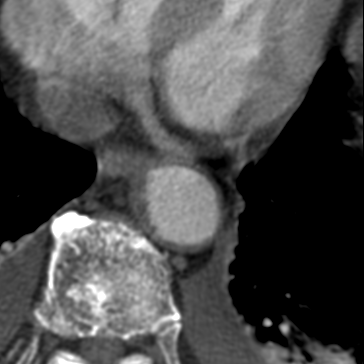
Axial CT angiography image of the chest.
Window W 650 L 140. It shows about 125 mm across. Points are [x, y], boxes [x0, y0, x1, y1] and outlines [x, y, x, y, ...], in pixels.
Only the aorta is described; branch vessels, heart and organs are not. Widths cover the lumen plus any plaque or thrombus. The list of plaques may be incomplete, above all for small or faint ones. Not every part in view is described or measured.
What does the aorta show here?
[{"segment": "descending thoracic aorta", "location": "[148, 166, 215, 243]", "finding": "not aneurysmal, dissected or narrowed", "size": "short axis about 23 mm (oblique cut)", "patent lumen": "near 210 HU"}]